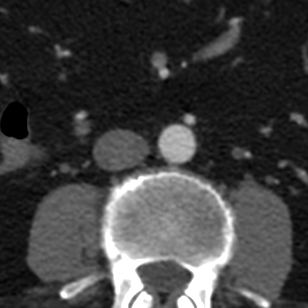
CT angiogram of the abdomen, axial slice.
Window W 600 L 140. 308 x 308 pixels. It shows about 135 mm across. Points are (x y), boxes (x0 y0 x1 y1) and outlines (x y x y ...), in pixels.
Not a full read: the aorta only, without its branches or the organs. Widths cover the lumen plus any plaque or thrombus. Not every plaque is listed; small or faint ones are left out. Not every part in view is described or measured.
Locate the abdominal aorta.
(161 127 192 161).
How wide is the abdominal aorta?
Measuring 16 by 14 mm.
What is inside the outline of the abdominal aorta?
Patent lumen: near 250 HU.
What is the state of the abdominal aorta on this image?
Normal.